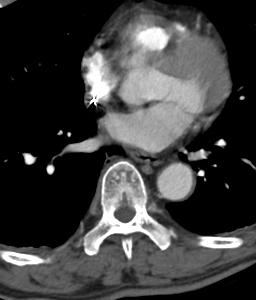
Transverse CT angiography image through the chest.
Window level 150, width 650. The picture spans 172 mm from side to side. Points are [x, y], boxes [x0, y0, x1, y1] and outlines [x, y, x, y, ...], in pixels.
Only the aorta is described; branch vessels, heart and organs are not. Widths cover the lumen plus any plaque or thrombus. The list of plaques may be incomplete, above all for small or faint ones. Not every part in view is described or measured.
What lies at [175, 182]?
Lumen of the descending aorta.
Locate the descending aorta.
[158, 164, 194, 198].
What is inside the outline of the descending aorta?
Lumen: about 280 HU.
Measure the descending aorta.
Measuring 26 by 24 mm.
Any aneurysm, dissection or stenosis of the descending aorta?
Not aneurysmal, dissected or narrowed.